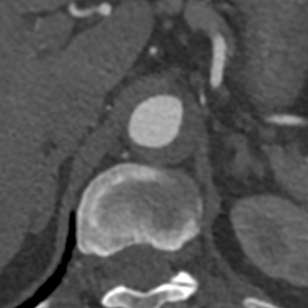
Axial CT angiogram image of the aorta.
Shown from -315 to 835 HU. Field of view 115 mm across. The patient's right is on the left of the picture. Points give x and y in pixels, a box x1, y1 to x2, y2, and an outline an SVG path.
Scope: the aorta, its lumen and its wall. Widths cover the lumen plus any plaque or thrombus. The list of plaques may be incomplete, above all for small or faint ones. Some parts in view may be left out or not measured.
Aorta:
Aorta x1=128 y1=94 x2=197 y2=163: dissection, about 26 mm across. True lumen: outline M156 94L175 96L181 102L183 114L179 133L171 142L161 147H147L132 141L128 135V120L143 100Z, on the right anterior side, about 450 HU. False lumen: outline M185 104L192 109L197 121V136L192 148L182 158L170 163H155L143 158L133 146L161 148L171 143L180 133Z, on the left posterior side, near 50 HU.
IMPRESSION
Dissection of the aorta.